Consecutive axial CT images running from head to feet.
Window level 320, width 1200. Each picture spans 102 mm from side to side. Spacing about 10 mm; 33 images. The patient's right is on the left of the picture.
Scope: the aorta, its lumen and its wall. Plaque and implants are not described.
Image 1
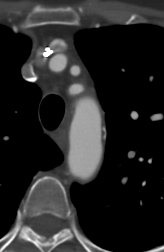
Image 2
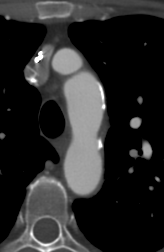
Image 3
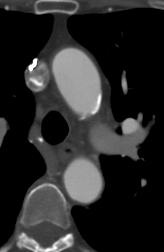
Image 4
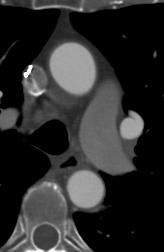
Images 1-4 pass through the ascending aorta, aortic arch and descending aorta.
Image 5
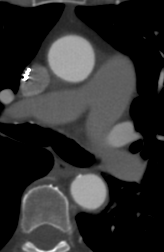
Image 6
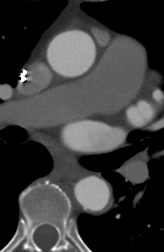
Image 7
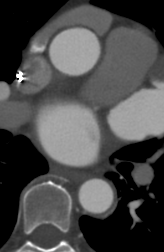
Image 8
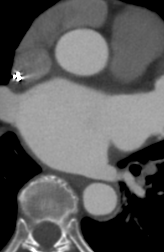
Images 5 to 8: ascending aorta and descending aorta.
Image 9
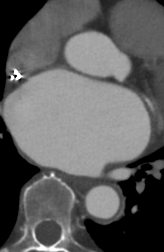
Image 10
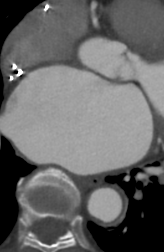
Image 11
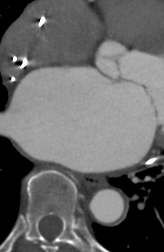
Images 9-11 pass through the proximal ascending aorta and descending aorta.
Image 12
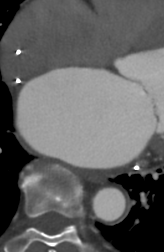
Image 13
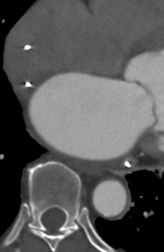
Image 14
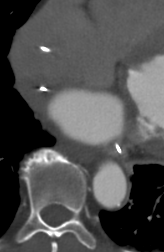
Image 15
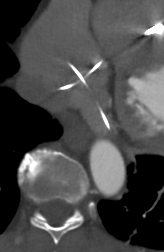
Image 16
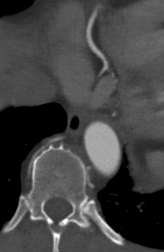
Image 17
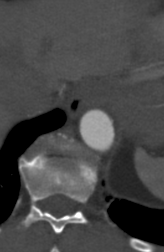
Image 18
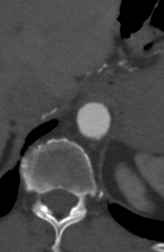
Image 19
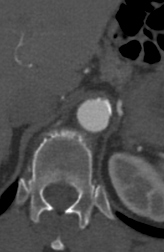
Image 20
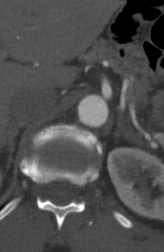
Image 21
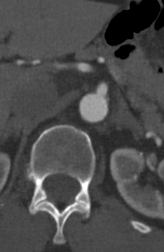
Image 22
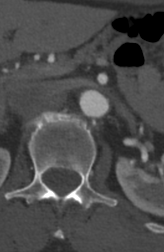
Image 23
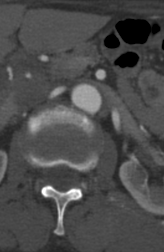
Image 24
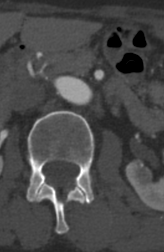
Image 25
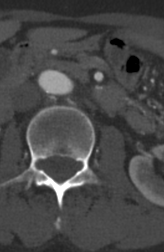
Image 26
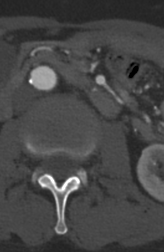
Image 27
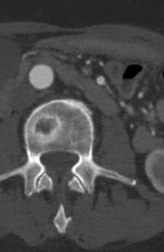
Images 24-27 pass through the abdominal aorta.
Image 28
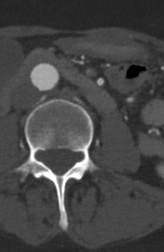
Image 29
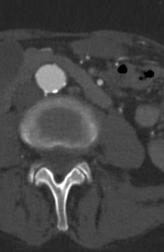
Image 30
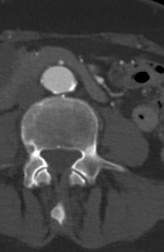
Images 28 to 30: abdominal aorta.
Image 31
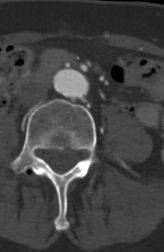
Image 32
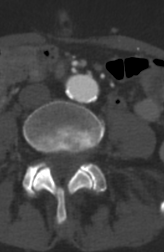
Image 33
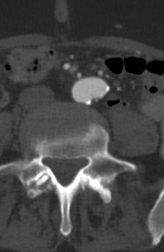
Images 31 to 33: abdominal aorta and aortic bifurcation.
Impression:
Contrast-enhanced, arterial phase. The aortic blood measures about 490 HU. Aorta of a patient over 70, with age-related change at most.